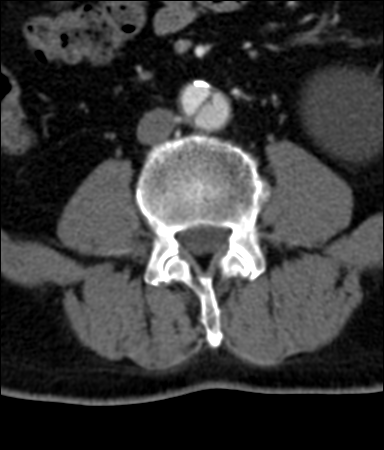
CT angiogram of the abdomen, axial slice.
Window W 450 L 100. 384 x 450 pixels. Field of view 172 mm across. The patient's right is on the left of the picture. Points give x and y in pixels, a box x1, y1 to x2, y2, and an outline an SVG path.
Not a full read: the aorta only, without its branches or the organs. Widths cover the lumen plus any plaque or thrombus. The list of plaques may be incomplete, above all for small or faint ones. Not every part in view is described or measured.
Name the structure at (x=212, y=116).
False lumen of the abdominal aorta.
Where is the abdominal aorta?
x1=183 y1=81 x2=227 y2=131.
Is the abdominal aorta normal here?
Dissection.
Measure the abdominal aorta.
24 x 19 mm.
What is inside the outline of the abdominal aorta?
True lumen: outline M188 87L208 91L207 96L191 114H187L183 107V93Z, on the right anterior side, near 220 HU. False lumen: (x=212, y=116), on the left posterior side, near 180 HU. Non-calcified plaque or thrombus: (x=190, y=120), on the right posterior side; (x=208, y=100), on the left anterior side. Wall calcification: (x=199, y=83), along the anterior wall.